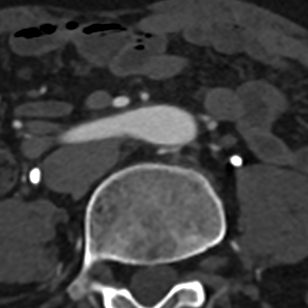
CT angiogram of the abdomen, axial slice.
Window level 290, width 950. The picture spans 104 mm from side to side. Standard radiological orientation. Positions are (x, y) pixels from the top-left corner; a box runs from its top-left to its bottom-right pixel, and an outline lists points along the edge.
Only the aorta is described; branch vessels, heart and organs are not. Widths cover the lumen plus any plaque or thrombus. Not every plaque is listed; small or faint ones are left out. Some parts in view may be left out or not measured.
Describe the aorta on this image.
Abdominal aorta (101, 106)-(195, 151): without aneurysm or stenosis, short axis about 14 mm, close to where it divides.